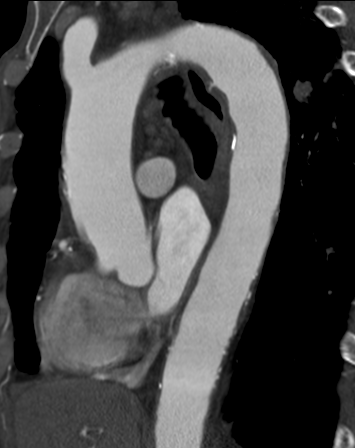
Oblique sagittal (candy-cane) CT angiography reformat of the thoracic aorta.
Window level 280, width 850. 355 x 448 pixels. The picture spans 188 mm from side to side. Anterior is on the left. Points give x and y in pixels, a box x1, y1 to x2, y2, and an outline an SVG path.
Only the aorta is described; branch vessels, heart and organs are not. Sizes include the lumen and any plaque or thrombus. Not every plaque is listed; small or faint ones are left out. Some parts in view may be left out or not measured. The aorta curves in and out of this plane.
Aorta:
Aorta from the ascending part to the descending thoracic part x1=63 y1=23 x2=287 y2=447: borderline calibre in the ascending part; not dissected or narrowed, greatest width here about 36 mm. Wall calcification: (x=234, y=142).
Summary:
Borderline calibre of the ascending aorta. Aortic wall calcification.